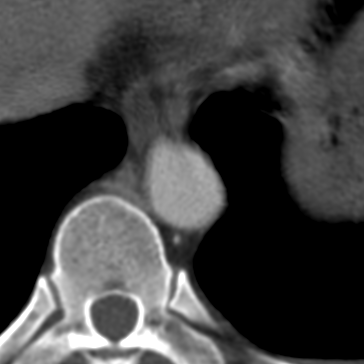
CT angiography of the aorta, axial slice.
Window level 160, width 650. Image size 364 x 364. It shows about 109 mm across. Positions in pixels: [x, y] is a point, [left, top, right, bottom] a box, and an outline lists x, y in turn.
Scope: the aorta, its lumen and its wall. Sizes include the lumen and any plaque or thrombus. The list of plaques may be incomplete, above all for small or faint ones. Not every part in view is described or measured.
Findings:
Aorta [150, 145, 220, 225]: unremarkable, about 20 mm wide, cut at a slant.
IMPRESSION
Normal aorta here.